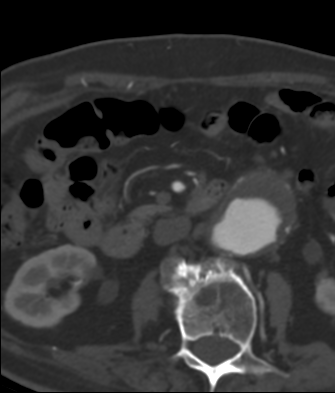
Transverse CT angiogram image through the abdomen.
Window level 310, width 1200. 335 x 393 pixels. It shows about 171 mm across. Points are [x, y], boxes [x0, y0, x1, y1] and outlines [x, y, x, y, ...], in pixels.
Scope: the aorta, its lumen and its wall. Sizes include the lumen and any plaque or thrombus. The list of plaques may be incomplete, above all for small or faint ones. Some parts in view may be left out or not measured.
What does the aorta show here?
Abdominal aorta: [208, 172, 294, 256]
- finding: aneurysmal dilatation
- size: about 37 mm wide, cut at a slant
- patent lumen: outline [236, 199, 260, 199, 274, 208, 279, 220, 274, 229, 274, 240, 247, 253, 233, 252, 215, 242, 214, 229, 223, 220, 228, 207], on the right posterior side, about 460 HU
- non-calcified plaque or thrombus: [269, 188], on the left anterior side